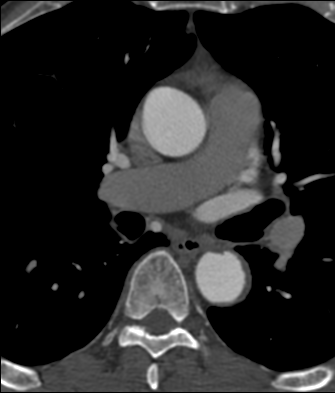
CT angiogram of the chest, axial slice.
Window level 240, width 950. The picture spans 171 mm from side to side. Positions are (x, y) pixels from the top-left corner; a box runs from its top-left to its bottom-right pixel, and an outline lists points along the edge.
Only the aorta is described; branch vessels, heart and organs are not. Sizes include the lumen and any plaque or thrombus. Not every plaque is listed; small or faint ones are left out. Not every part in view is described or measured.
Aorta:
Proximal ascending aorta outline (160, 88) (173, 89) (183, 94) (201, 112) (203, 119) (201, 139) (182, 154) (166, 154) (160, 151) (149, 140) (145, 132) (145, 104) (149, 96): not aneurysmal, dissected or narrowed, about 33 mm across.
Descending aorta outline (217, 248) (227, 249) (240, 257) (247, 269) (247, 289) (241, 298) (232, 302) (222, 303) (211, 300) (199, 286) (197, 278) (199, 263) (208, 252): no aneurysm, dissection or stenosis, 29 x 26 mm. Non-calcified plaque or thrombus: (221, 251), on the anterior side; outline (237, 256) (243, 260) (247, 269) (248, 286) (244, 295) (235, 300) (234, 298) (244, 283) (245, 275), along the left wall.
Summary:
No aneurysm, dissection or stenosis here. Atherosclerosis, with non-calcified plaque or thrombus.